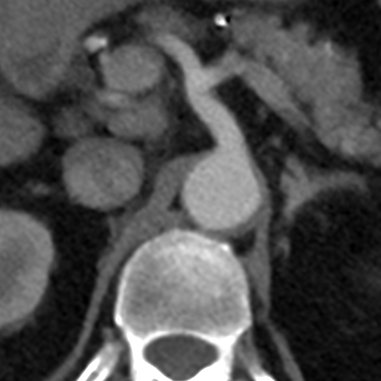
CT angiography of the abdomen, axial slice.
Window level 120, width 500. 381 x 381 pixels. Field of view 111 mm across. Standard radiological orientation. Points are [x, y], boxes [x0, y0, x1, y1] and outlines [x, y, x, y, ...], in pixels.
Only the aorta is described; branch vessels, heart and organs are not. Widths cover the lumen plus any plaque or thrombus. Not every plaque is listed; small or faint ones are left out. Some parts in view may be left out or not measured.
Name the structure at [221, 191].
Patent lumen of the abdominal aorta.
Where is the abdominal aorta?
[183, 147, 263, 229].
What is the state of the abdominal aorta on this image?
Single lumen, without aneurysm or stenosis.
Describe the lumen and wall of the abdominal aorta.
Patent lumen: near 190 HU.
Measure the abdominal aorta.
Measuring 24 by 23 mm.